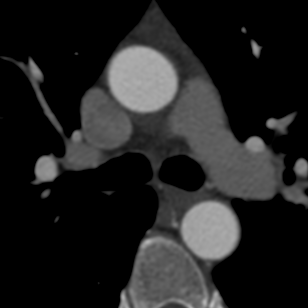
CT angiography of the chest, axial slice.
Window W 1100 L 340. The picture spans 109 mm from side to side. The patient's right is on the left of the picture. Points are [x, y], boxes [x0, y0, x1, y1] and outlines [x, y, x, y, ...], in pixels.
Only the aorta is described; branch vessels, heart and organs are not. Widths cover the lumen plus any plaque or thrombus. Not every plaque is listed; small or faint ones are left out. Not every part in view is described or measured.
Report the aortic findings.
Ascending aorta: [109, 46, 176, 111]
- finding: unremarkable
- size: 26 x 23 mm
Descending thoracic aorta: [181, 201, 238, 258]
- finding: normal
- size: about 21 mm across
- patent lumen: about 490 HU